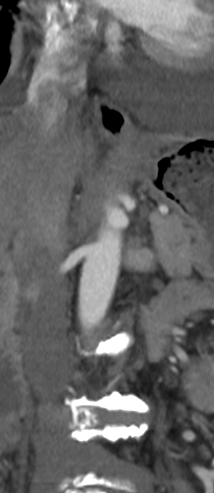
Coronal CT angiography reformat of the abdominal aorta.
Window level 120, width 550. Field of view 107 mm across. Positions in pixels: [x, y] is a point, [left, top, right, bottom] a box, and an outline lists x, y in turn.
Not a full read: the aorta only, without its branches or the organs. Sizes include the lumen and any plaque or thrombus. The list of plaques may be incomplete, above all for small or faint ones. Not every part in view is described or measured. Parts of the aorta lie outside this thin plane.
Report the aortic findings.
Abdominal aorta: outline [107, 229, 114, 229, 118, 237, 118, 263, 113, 285, 103, 310, 104, 313, 95, 323, 83, 323, 80, 288, 84, 265, 88, 260, 85, 255, 92, 245, 100, 241]
- finding: no aneurysm, dissection or stenosis
- size: greatest width here about 16 mm